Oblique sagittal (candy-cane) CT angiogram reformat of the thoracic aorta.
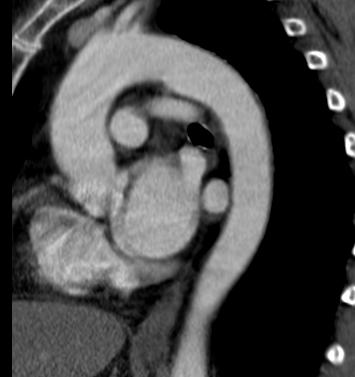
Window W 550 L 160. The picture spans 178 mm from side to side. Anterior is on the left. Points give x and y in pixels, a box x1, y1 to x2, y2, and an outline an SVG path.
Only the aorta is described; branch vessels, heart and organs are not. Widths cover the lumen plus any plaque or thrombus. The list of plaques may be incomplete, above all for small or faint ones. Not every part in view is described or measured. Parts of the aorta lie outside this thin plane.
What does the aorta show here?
Aorta from the ascending part to the descending thoracic part x1=51 y1=28 x2=272 y2=376: not aneurysmal, dissected or narrowed, up to about 28 mm wide on this picture. Non-calcified wall material: (x=177, y=352); outline M190 303L193 304V313L188 320L186 335L178 346L177 339L184 328L185 315L189 312Z; outline M210 313L212 314L211 325L206 328L208 330L204 339L200 335L204 327V319Z.